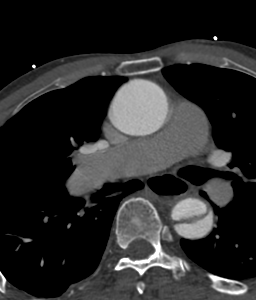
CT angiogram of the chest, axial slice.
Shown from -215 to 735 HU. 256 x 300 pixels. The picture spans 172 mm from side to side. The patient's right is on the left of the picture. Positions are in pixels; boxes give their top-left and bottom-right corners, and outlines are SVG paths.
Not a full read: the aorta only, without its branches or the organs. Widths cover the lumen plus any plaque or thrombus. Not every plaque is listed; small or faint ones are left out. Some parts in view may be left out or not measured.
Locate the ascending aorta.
Outline M133 79L148 80L158 85L164 92L172 108L170 118L161 127L150 134H126L117 129L109 118V109L116 93L124 84Z.
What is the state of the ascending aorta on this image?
Mildly dilated; no dissection or stenosis.
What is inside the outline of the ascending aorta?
Patent lumen: near 440 HU.
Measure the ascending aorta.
Diameter about 40 mm.
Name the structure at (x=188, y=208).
True lumen of the descending thoracic aorta.
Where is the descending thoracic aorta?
Outline M186 198H196L202 201L212 212L211 228L201 237H185L175 230V222L171 217L172 209L179 201Z.
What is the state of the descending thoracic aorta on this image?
Dissection.
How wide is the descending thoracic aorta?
Diameter about 28 mm.
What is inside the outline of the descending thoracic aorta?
True lumen: outline M186 198H196L202 201L206 205V212L198 217L194 215L193 217L185 219H173L171 217L173 207L179 201Z, along the anterior wall. False lumen: (x=196, y=229), on the left posterior side, about 430 HU.
The ascending aorta is spared here and on the rest of the scan: Stanford type B.